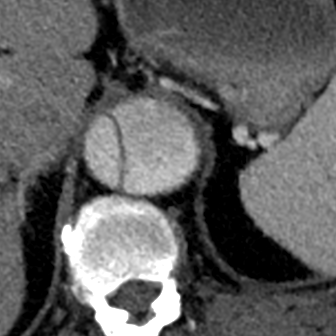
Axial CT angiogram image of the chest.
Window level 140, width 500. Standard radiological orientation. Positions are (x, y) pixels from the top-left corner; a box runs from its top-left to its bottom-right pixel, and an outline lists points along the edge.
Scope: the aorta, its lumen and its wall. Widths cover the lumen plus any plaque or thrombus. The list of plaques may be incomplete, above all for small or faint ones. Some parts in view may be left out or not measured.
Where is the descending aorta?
(82, 95)-(200, 196).
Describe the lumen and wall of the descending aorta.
True lumen: (103, 150), along the right wall. False lumen: (158, 146), on the left side, near 200 HU.
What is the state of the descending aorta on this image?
Dissection.